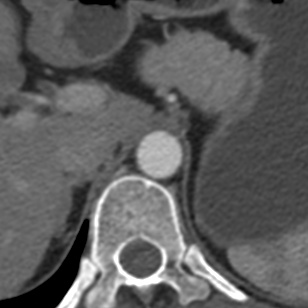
CT angiogram of the aorta, axial slice.
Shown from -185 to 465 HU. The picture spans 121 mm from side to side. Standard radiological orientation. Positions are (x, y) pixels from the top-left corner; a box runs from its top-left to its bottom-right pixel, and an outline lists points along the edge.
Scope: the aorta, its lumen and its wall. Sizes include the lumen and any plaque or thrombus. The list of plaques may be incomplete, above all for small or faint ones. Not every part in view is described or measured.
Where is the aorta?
Outline (153, 132) (166, 132) (179, 145) (179, 163) (164, 177) (153, 177) (146, 173) (138, 161) (141, 142).
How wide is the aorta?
Measuring 18 by 16 mm.
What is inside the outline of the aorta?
Lumen: about 270 HU.
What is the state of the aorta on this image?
Normal.